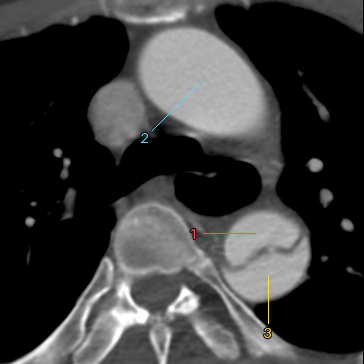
CT angiography of the chest, axial slice.
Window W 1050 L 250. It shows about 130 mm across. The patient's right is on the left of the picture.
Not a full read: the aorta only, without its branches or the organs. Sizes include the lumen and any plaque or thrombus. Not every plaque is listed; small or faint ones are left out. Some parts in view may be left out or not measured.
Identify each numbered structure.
1. True lumen of the descending thoracic aorta.
2. Patent lumen of the ascending aorta.
3. False lumen of the descending thoracic aorta.
Dissection of the descending thoracic aorta. The ascending aorta is spared here and on the rest of the scan: Stanford type B.